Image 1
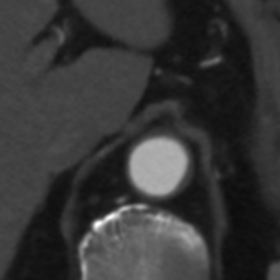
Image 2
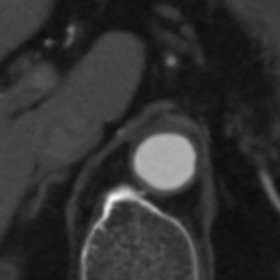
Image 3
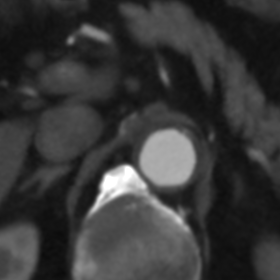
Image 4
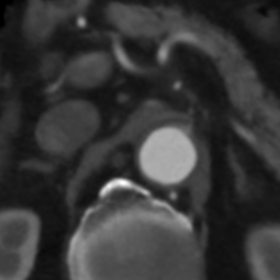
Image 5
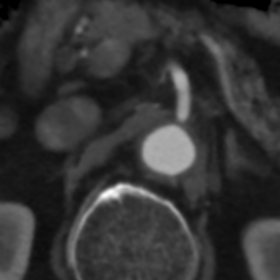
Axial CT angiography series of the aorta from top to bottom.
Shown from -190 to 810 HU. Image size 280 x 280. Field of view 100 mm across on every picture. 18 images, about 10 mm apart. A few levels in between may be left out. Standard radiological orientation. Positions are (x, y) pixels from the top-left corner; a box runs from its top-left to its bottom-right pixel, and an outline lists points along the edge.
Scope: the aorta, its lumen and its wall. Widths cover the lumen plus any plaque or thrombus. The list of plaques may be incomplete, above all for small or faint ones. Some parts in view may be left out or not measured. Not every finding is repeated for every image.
Image 3. Aorta outline (166, 128) (188, 130) (192, 134) (195, 164) (192, 175) (182, 185) (159, 187) (140, 172) (138, 158) (146, 139) (153, 132): no aneurysm, dissection or stenosis, 22 x 20 mm.
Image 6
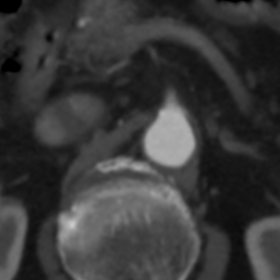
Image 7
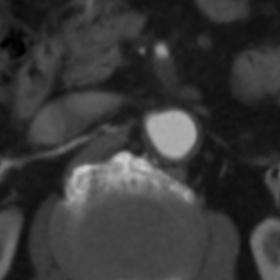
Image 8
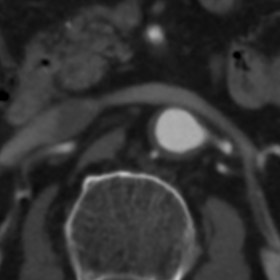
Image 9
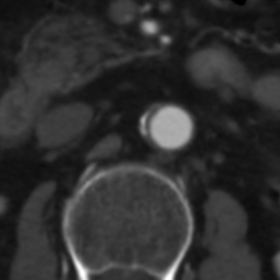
Image 8. Abdominal aorta outline (170, 107) (188, 111) (203, 128) (203, 138) (195, 147) (186, 151) (170, 151) (157, 142) (155, 124): not aneurysmal, dissected or narrowed, diameter about 17 mm.
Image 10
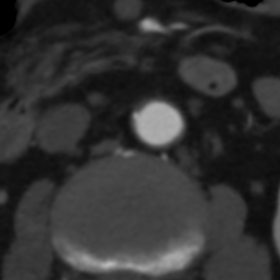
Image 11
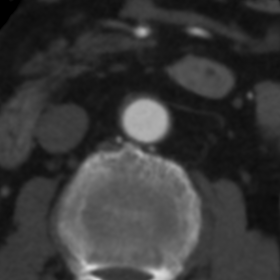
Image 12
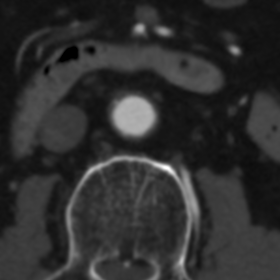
Image 12. Abdominal aorta outline (125, 96) (144, 98) (154, 109) (154, 123) (143, 134) (123, 134) (114, 125) (114, 104): single lumen, without aneurysm or stenosis, diameter about 15 mm.
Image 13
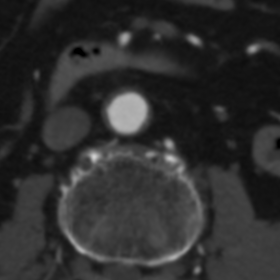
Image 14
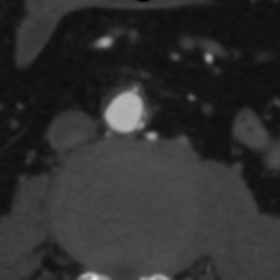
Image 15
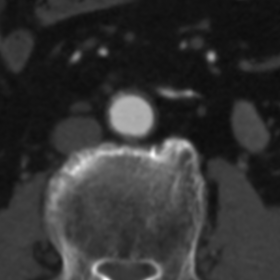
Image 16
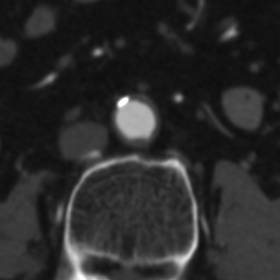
Image 15. Abdominal aorta outline (118, 94) (139, 96) (150, 105) (152, 125) (145, 134) (121, 134) (110, 125) (110, 106): single lumen, without aneurysm or stenosis, measuring 17 by 15 mm.
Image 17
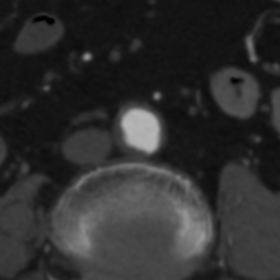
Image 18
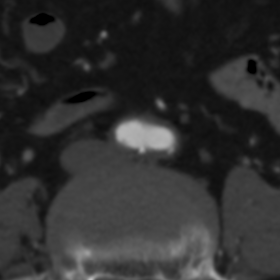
Image 18. Abdominal aorta outline (127, 120) (140, 120) (167, 128) (175, 138) (175, 145) (171, 149) (138, 151) (120, 142) (116, 138) (116, 128): without aneurysm or stenosis, at or near the bifurcation, short axis about 10 mm.
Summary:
No aneurysm, dissection or stenosis on these images. Atherosclerosis, with calcified and non-calcified wall material.